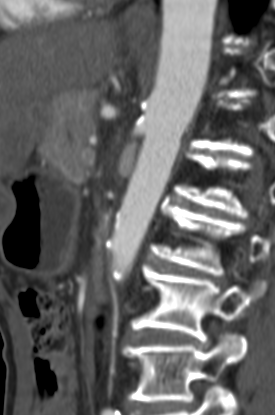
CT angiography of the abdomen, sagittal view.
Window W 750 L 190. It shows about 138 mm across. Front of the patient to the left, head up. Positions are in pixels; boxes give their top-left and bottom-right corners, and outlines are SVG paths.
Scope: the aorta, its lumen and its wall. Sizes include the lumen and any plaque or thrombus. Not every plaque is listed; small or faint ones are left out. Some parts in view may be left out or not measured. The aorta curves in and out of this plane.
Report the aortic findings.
Aorta from the descending thoracic part to the abdominal part outline M164 0H215L205 81L198 98L201 104L180 147V163L154 205L130 266L122 279H111L114 253L105 241L114 236L115 213L122 208L146 138L144 127L134 122L146 113L140 105L154 91L151 85L158 76Z: no aneurysm, dissection or stenosis, greatest width here about 25 mm. Non-calcified wall material: (x=178, y=158); outline M198 102L201 104L196 120L189 129L185 144L181 146L179 140L183 131L189 128L188 123Z. Wall calcification: (x=108, y=244); (x=116, y=275); (x=140, y=120); (x=144, y=105).